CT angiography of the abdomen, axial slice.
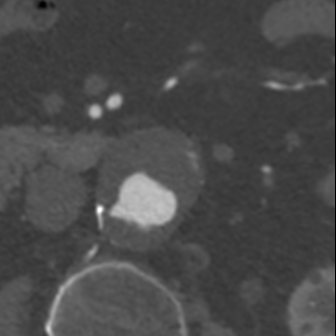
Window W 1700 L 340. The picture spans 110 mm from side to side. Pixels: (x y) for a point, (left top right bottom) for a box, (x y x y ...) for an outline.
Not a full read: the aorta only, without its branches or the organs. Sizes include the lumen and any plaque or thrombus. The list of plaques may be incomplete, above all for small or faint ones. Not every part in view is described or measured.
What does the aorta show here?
Abdominal aorta: (95 128 200 246)
- finding: aneurysm
- size: short axis about 32 mm (oblique cut)
- lumen: (145 201), on the posterior side
- non-calcified wall material: (158 152)